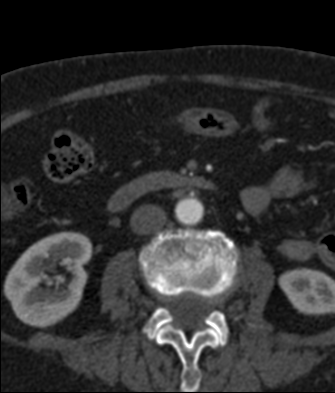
Axial CT angiography image of the abdomen.
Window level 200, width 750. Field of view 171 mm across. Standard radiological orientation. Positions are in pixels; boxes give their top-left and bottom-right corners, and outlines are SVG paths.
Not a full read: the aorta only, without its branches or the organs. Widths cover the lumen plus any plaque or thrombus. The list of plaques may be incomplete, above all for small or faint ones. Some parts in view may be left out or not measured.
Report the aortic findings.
Abdominal aorta x1=176 y1=198 x2=202 y2=224: no aneurysm, dissection or stenosis, measuring 14 by 14 mm.